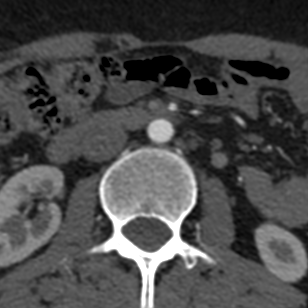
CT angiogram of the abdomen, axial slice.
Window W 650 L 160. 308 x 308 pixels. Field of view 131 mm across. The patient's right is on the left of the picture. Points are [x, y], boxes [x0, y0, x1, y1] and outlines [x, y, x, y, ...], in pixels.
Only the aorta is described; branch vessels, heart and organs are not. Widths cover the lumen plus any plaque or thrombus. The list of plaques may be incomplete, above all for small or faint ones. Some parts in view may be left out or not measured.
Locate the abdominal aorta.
[149, 120, 170, 141].
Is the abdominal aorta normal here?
Unremarkable.
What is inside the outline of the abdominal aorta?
Contrast-filled lumen: about 320 HU.
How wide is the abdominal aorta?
Diameter about 10 mm.